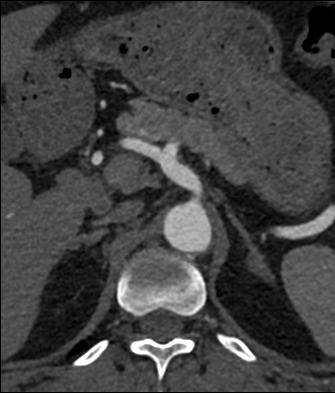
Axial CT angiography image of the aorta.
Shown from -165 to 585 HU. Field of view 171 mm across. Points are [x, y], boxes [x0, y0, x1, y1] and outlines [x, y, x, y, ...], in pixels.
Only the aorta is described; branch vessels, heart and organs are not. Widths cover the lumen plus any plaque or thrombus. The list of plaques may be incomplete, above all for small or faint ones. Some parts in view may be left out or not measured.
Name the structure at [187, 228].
Patent lumen of the aorta.
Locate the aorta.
[164, 200, 210, 251].
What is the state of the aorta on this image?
No aneurysm, dissection or stenosis.
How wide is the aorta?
About 25 mm across.
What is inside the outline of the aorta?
Patent lumen: about 340 HU.